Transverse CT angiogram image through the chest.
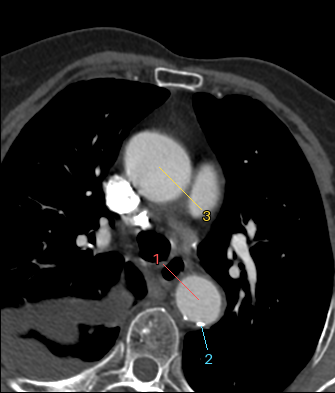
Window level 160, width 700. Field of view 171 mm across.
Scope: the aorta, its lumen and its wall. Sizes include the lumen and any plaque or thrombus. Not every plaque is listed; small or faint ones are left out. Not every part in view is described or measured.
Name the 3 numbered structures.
1. Patent lumen of the descending thoracic aorta.
2. Calcified plaque in the descending thoracic aorta.
3. Patent lumen of the ascending aorta.
No aneurysm, dissection or stenosis here. Atherosclerosis, with calcified and non-calcified wall material.